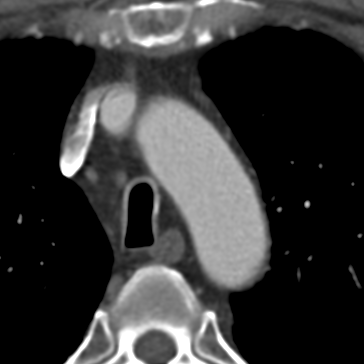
Axial CT angiography image of the upper chest.
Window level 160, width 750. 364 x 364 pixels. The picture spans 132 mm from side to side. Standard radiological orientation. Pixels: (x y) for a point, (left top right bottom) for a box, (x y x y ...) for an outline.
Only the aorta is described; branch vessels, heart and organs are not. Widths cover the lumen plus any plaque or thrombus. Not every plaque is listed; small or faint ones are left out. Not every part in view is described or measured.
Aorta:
Aortic arch outline (159 100 179 102 207 121 227 145 253 187 264 224 264 250 255 270 236 285 220 282 204 268 184 213 145 158 138 140 138 124 149 106): not aneurysmal, dissected or narrowed, cut lengthwise, about 27 mm wide.
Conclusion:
No aneurysm, dissection or stenosis here.